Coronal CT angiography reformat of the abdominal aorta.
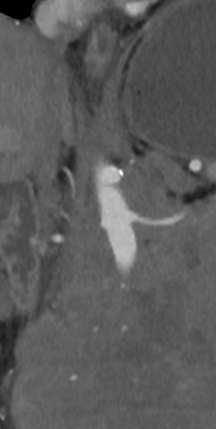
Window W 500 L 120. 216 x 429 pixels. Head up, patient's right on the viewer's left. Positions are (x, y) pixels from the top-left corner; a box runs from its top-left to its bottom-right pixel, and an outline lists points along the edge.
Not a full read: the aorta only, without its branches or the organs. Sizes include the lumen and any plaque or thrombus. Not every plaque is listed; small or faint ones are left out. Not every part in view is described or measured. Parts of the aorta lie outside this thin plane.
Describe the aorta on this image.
[{"segment": "abdominal aorta", "location": "outline (101, 167) (115, 167) (121, 170) (116, 173) (117, 181) (110, 182) (108, 186) (116, 190) (132, 215) (129, 225) (134, 235) (135, 248) (130, 263) (125, 268) (115, 258) (110, 233) (102, 221) (103, 208) (98, 203) (101, 183) (98, 174)", "finding": "single lumen, without aneurysm or stenosis", "size": "cut off-center by this plane", "wall calcification": "(120, 172)"}]